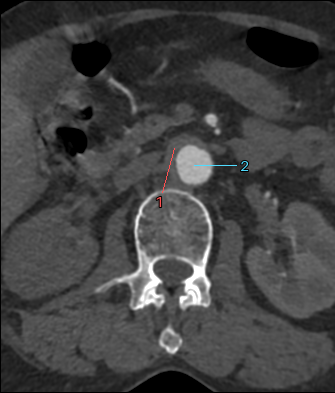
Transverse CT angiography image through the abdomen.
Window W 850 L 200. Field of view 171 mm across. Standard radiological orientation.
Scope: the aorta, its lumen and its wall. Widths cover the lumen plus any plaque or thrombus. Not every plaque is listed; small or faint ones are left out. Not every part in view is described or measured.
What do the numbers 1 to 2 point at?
1. Non-calcified wall material in the abdominal aorta.
2. Lumen of the abdominal aorta.
No aneurysm, dissection or stenosis here. Atherosclerosis, with non-calcified plaque or thrombus.